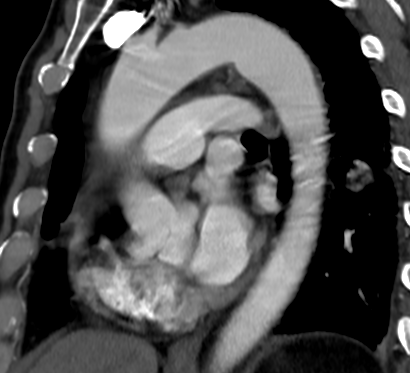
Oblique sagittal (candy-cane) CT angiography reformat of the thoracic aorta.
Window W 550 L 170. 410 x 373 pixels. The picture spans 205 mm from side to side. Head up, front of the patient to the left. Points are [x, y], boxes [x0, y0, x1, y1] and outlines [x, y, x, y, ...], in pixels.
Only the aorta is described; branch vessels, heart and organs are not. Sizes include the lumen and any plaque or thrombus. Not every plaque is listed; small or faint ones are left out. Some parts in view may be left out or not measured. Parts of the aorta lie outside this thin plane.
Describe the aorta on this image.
[{"segment": "aorta from the ascending part to the descending thoracic part", "location": "outline [229, 15, 275, 27, 303, 55, 323, 110, 324, 161, 314, 236, 300, 278, 252, 345, 222, 370, 222, 336, 284, 238, 296, 197, 292, 141, 276, 105, 233, 61, 224, 61, 181, 86, 127, 144, 108, 146, 100, 118, 127, 37, 153, 28, 155, 41, 162, 42, 178, 27, 189, 30]", "finding": "not aneurysmal, dissected or narrowed", "size": "greatest width here about 32 mm"}]